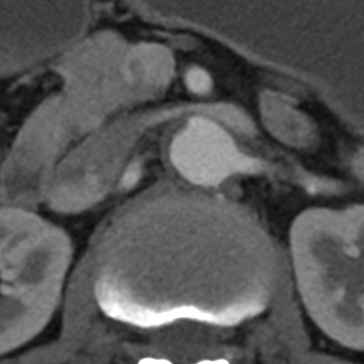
CT angiogram of the abdomen, axial slice.
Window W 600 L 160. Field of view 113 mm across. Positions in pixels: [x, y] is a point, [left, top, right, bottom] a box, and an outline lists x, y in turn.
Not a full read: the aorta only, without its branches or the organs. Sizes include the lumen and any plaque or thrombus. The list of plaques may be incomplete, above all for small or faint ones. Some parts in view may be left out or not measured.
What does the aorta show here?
[{"segment": "abdominal aorta", "location": "[160, 118, 240, 194]", "finding": "not aneurysmal, dissected or narrowed", "size": "about 21 mm wide, cut at a slant", "patent lumen": "outline [189, 120, 216, 122, 234, 140, 234, 172, 216, 186, 206, 188, 192, 183, 170, 161, 173, 137]", "non-calcified wall material": "outline [181, 118, 187, 122, 169, 144, 172, 166, 186, 180, 206, 189, 239, 174, 240, 183, 231, 192, 192, 192, 170, 174, 160, 144, 164, 131], along the right posterior wall, near 40 HU"}]